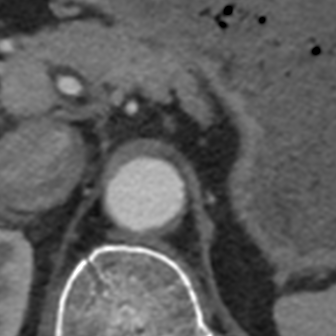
Transverse CT angiogram image through the aorta.
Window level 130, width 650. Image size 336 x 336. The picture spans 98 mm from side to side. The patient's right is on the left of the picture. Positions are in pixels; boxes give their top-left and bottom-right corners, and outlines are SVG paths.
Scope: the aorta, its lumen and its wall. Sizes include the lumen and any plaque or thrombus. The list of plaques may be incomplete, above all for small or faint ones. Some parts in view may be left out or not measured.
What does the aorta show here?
Aorta: outline M136 159L166 163L183 184L179 219L157 234L127 227L108 205L111 180Z
- finding: no aneurysm, dissection or stenosis
- size: 22 x 22 mm
- contrast-filled lumen: about 260 HU